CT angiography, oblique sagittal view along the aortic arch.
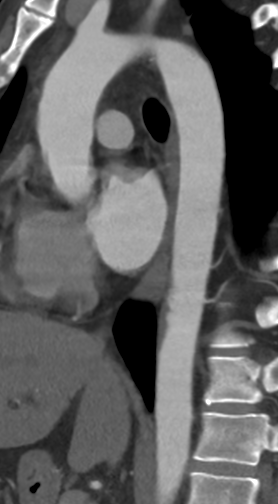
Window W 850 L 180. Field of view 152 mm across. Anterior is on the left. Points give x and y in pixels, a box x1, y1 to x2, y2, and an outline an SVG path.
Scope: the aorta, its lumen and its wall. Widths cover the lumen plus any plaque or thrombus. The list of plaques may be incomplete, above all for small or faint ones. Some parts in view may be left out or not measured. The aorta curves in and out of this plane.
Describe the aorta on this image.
Aorta from the ascending part to the descending thoracic part x1=39 y1=21 x2=222 y2=503: no aneurysm, dissection or stenosis, greatest width here about 30 mm. Non-calcified wall material: outline M171 282L173 288L168 292L170 310L166 315L168 326L164 339L160 341L158 332L160 329L159 312L163 310L162 306L166 300L165 293L169 291L166 285Z, near 50 HU.